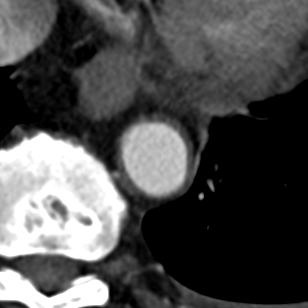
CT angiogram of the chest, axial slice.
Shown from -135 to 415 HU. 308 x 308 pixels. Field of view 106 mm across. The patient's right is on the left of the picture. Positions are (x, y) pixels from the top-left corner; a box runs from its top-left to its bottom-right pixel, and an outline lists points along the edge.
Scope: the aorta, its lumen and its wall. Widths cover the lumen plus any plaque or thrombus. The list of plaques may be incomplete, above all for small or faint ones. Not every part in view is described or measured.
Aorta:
Descending aorta (120, 124)-(186, 193): not aneurysmal, dissected or narrowed, measuring 25 by 23 mm.
Conclusion:
No aneurysm, dissection or stenosis here.